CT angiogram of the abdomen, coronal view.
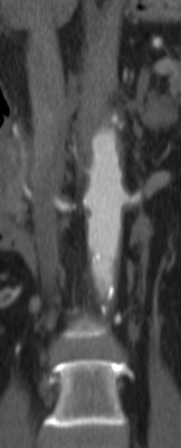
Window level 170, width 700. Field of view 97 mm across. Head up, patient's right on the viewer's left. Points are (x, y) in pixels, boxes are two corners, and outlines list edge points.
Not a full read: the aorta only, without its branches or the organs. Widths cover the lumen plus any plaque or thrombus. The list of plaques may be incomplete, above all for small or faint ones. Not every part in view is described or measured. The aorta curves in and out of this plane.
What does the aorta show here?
[{"segment": "aorta from the diaphragm to the abdominal part", "location": "outline (102, 129) (117, 130) (115, 142) (119, 143) (123, 153) (123, 184) (127, 195) (122, 204) (119, 266) (114, 288) (116, 295) (113, 297) (97, 297) (94, 294) (86, 247) (88, 243) (85, 240) (86, 213) (84, 207) (79, 205) (85, 196) (88, 143)", "finding": "not aneurysmal, dissected or narrowed", "size": "cut off-center by this plane", "lumen": "outline (102, 131) (113, 134) (119, 182) (127, 195) (120, 207) (111, 282) (103, 291) (93, 271) (93, 264) (103, 252) (92, 250) (89, 245) (89, 218) (92, 214) (85, 198) (90, 186) (89, 171) (94, 162) (93, 140)", "non-calcified plaque or thrombus": "outline (91, 272) (97, 279) (97, 285) (101, 292) (105, 291) (105, 297) (95, 296); outline (117, 247) (120, 248) (118, 275) (113, 280) (112, 263) (116, 257); outline (116, 143) (119, 143) (123, 153) (122, 167) (118, 163) (118, 155) (115, 151)", "calcified plaque": "(111, 290)"}]